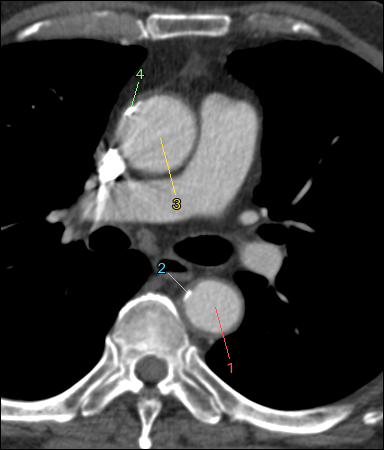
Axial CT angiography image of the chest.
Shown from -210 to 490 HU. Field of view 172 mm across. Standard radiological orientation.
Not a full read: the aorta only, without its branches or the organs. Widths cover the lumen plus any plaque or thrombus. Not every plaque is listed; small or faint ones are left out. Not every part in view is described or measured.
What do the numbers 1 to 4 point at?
1. Contrast-filled lumen of the descending thoracic aorta.
2. Wall calcification in the descending thoracic aorta.
3. Contrast-filled lumen of the ascending aorta.
4. Wall calcification in the ascending aorta.
Borderline calibre of the ascending aorta. Calcified plaque.